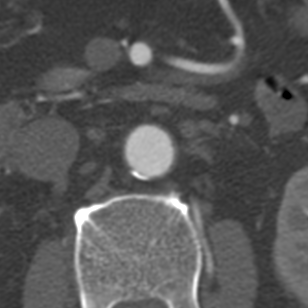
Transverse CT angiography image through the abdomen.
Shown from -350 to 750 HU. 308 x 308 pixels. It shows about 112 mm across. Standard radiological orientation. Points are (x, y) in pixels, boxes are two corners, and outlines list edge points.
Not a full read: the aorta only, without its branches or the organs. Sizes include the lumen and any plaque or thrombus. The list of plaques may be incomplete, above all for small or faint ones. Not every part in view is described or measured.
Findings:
Abdominal aorta (125, 126)-(172, 179): no aneurysm, dissection or stenosis, measuring 20 by 18 mm. Patent lumen: near 440 HU. Wall calcification: (136, 174), along the posterior wall.
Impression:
No aneurysm, dissection or stenosis here. Atherosclerosis, with calcified plaque.